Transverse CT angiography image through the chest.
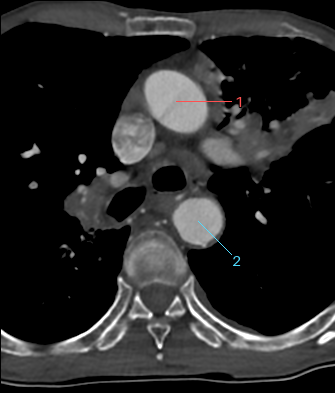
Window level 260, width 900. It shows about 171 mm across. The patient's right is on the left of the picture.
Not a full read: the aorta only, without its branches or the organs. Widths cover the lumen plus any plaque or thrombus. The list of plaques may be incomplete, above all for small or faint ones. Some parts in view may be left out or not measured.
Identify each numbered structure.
1. Contrast-filled lumen of the ascending aorta.
2. Contrast-filled lumen of the descending aorta.
No aneurysm, dissection or stenosis here.